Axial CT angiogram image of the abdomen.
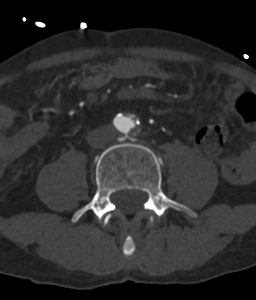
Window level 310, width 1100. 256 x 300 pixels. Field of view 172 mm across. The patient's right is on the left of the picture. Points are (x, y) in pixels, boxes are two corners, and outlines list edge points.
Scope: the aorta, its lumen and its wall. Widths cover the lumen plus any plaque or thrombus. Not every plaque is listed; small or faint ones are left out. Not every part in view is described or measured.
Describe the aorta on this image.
Abdominal aorta: (113, 112)-(139, 134)
- finding: not aneurysmal, dissected or narrowed
- size: about 15 mm wide, cut at a slant
- contrast-filled lumen: (123, 124)
- calcified plaque: (119, 115), along the right anterior wall